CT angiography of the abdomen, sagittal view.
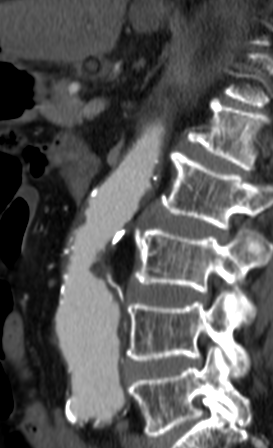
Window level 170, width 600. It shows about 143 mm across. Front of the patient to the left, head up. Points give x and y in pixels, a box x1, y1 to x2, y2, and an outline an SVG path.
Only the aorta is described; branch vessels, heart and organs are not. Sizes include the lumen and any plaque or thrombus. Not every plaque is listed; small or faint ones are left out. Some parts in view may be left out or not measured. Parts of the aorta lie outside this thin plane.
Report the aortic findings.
Aorta from the diaphragm to the abdominal part: outline M151 125H160L162 128L159 137L158 160L152 168L157 176L155 179L148 180V188L138 199L132 216L124 223L125 231H74L86 222L85 211L89 207L90 194L94 187L103 184L111 176Z
- finding: no aneurysm, dissection or stenosis
- size: up to about 23 mm wide on this picture
- calcified plaque: (x=94, y=193); (x=122, y=231); (x=155, y=178)
Abdominal aorta: x1=56 y1=232 x2=128 y2=417
- finding: aneurysm
- size: greatest width here about 36 mm
- contrast-filled lumen: outline M78 232L114 233L88 268L97 280H103L107 297L119 309L116 369L124 400L111 417H90L85 412L79 417L73 411L72 369L56 329L57 311L69 283L68 266L73 250L79 247Z, near 250 HU
- non-calcified plaque or thrombus: outline M97 256L104 259L106 281L113 286L120 297L119 303L113 300L112 292H109L106 282L103 279H97L89 269Z; (x=120, y=373); outline M120 306L123 307L126 324V342L123 344L124 350L121 352L117 336L118 319L121 314Z
- calcified plaque: (x=62, y=289); (x=69, y=415); (x=117, y=237)